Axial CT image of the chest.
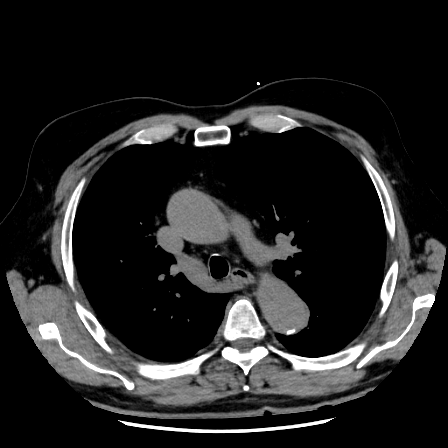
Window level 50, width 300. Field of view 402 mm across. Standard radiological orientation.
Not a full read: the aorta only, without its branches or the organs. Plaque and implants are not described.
In view: ascending aorta and descending thoracic aorta.
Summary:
This is an unenhanced scan. Attenuation in the aorta is near 50 HU. No aortic aneurysm.